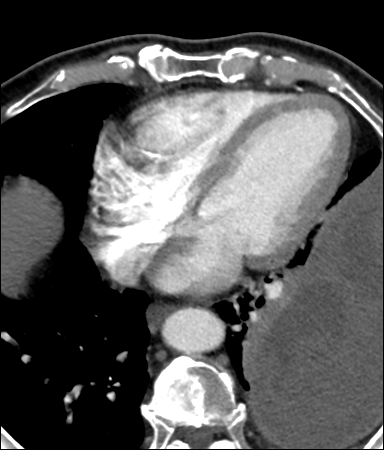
Axial CT angiography image of the chest.
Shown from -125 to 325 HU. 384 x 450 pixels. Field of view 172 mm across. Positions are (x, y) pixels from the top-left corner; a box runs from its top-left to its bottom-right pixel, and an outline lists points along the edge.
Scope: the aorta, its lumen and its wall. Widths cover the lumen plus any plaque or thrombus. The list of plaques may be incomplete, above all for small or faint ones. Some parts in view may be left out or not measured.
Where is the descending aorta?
(164, 309)-(224, 353).
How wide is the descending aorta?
Short axis about 20 mm (oblique cut).
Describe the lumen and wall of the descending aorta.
Lumen: near 230 HU.
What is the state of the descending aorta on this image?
Not aneurysmal, dissected or narrowed.